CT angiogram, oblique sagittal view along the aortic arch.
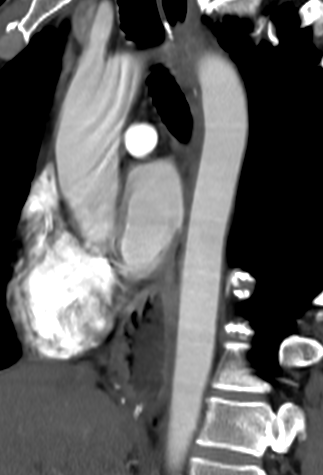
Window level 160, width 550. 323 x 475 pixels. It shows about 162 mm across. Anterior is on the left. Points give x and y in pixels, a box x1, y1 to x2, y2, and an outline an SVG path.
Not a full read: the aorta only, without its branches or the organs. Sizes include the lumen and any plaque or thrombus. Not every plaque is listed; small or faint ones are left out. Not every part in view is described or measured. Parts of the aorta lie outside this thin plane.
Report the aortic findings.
Ascending aorta x1=56 y1=53 x2=139 y2=212: no aneurysm, dissection or stenosis, up to about 31 mm wide on this picture.
Descending aorta outline M209 55L223 59L234 72L243 95L246 129L221 244L212 355L200 397L196 424L179 466L175 467L173 463L170 464L168 442L176 369L180 286L191 207L205 137L199 63Z: no aneurysm, dissection or stenosis, up to about 20 mm wide on this picture.